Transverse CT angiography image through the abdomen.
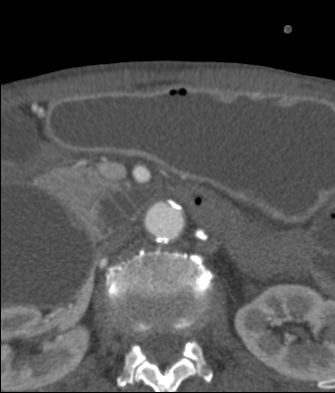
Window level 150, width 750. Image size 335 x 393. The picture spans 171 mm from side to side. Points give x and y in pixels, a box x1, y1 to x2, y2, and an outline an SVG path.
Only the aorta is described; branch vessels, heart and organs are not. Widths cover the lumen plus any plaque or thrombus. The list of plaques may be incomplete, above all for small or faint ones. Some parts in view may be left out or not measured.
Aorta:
Abdominal aorta x1=144 y1=198 x2=184 y2=244: single lumen, without aneurysm or stenosis, measuring 25 by 21 mm. Contrast-filled lumen: (x=161, y=219). Non-calcified wall material: (x=164, y=200), on the anterior side. Wall calcification: (x=159, y=239), along the posterior wall; (x=177, y=207), along the left anterior wall.
Conclusion:
No aneurysm, dissection or stenosis here. Atherosclerosis, with calcified plaque and non-calcified plaque or thrombus.